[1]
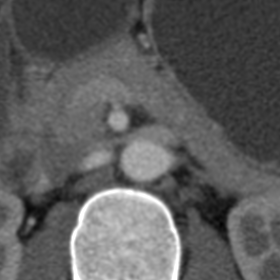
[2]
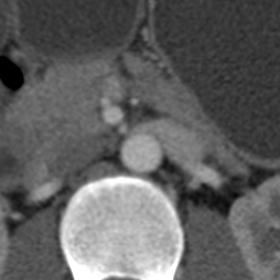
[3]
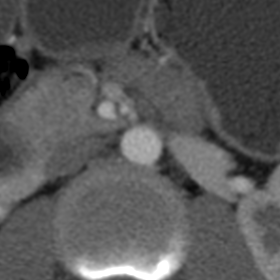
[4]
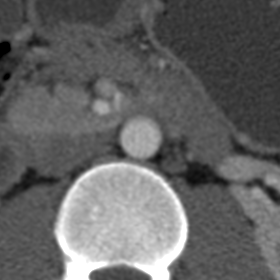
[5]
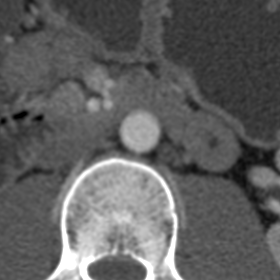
Axial CT angiography series of the aorta from top to bottom.
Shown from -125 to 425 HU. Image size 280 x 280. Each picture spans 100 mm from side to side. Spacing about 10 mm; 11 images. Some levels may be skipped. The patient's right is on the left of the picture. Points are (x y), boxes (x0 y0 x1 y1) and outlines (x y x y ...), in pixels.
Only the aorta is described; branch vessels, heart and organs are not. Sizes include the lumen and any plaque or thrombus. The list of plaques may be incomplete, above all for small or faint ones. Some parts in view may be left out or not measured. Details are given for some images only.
Image 4. Abdominal aorta (120 117 161 158): unremarkable, diameter about 15 mm.
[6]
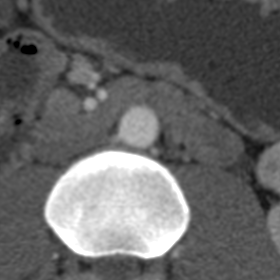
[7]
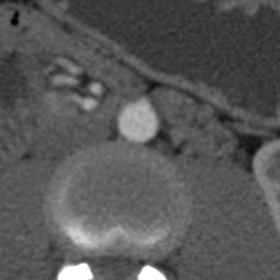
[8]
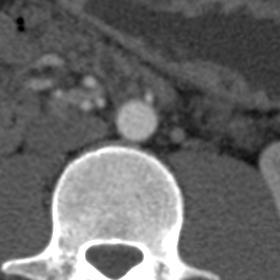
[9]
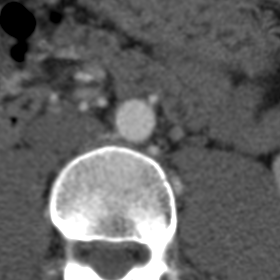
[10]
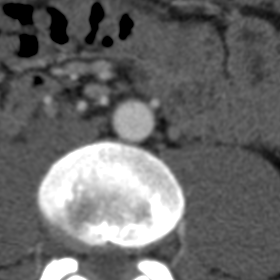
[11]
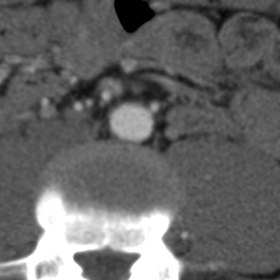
Image 10. Abdominal aorta (113 101 153 141): normal, 15 x 15 mm.
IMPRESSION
Normal aorta on these images.